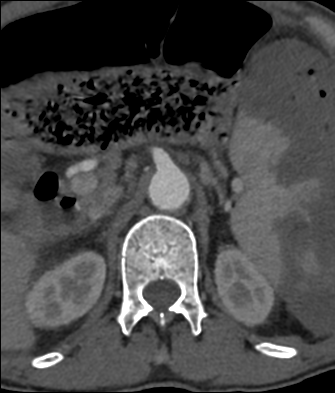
CT angiogram of the aorta, axial slice.
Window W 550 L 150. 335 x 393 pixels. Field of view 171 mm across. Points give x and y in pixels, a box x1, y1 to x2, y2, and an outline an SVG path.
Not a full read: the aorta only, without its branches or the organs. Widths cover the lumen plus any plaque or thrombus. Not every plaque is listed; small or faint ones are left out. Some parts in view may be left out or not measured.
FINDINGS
Aorta x1=149 y1=165 x2=189 y2=209: no aneurysm, dissection or stenosis, 23 x 20 mm. Lumen: near 240 HU.
IMPRESSION
No aneurysm, dissection or stenosis here.